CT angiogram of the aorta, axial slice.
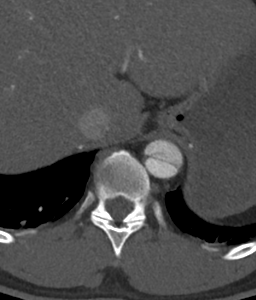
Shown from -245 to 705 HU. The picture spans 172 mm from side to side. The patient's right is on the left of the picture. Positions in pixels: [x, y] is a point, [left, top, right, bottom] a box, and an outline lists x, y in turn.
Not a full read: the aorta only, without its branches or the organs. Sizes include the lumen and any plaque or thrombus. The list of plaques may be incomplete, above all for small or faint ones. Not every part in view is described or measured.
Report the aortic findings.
Aorta [145, 140, 181, 177]: dissection, about 25 mm across. True lumen: outline [160, 154, 167, 155, 174, 160, 175, 162, 173, 164, 177, 168, 177, 171, 173, 175, 168, 177, 155, 176, 146, 167, 146, 160, 149, 157], on the posterior side. False lumen: [160, 147], along the anterior wall, near 340 HU.